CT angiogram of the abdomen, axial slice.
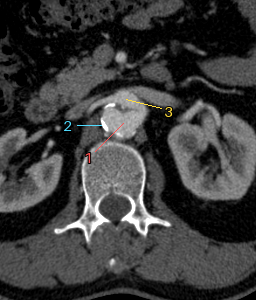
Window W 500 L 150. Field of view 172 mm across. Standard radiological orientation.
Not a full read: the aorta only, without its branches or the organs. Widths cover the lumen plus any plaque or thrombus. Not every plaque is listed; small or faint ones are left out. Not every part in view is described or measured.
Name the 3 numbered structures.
1. False lumen of the abdominal aorta.
2. Wall calcification in the abdominal aorta.
3. True lumen of the abdominal aorta.
Dissection of the abdominal aorta. Calcified plaque.